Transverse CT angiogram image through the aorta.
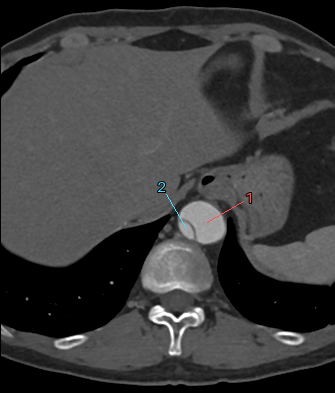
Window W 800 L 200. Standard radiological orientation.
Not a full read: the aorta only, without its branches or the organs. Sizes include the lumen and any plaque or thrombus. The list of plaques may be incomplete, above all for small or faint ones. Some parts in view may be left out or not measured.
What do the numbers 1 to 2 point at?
1. False lumen of the aorta.
2. True lumen of the aorta.
Dissection of the aorta.